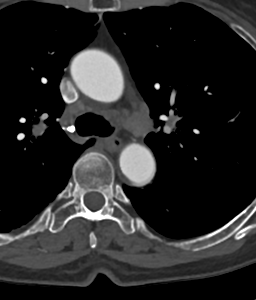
Transverse CT angiogram image through the chest.
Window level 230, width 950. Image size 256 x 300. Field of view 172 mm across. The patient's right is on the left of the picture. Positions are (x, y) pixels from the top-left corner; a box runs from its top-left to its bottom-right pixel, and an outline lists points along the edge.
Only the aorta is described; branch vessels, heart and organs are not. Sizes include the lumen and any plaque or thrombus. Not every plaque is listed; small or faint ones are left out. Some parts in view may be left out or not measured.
FINDINGS
Ascending aorta outline (91, 50) (99, 51) (109, 56) (120, 71) (122, 88) (120, 94) (113, 100) (105, 101) (89, 96) (77, 85) (73, 78) (71, 66) (74, 59) (82, 52): no aneurysm, dissection or stenosis, about 30 mm wide, cut at a slant.
Descending thoracic aorta outline (130, 145) (138, 145) (146, 149) (153, 161) (153, 173) (151, 177) (138, 184) (127, 183) (121, 178) (118, 172) (118, 162) (122, 152): no aneurysm, dissection or stenosis, diameter about 26 mm. Non-calcified plaque or thrombus: (124, 178), along the right posterior wall.
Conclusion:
No aneurysm, dissection or stenosis here. Atherosclerosis, with non-calcified plaque or thrombus.